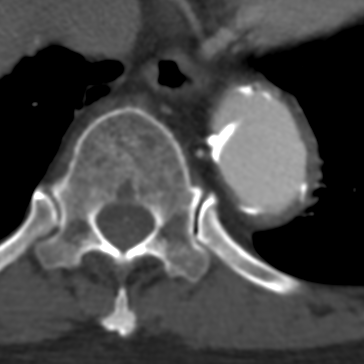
Transverse CT angiography image through the chest.
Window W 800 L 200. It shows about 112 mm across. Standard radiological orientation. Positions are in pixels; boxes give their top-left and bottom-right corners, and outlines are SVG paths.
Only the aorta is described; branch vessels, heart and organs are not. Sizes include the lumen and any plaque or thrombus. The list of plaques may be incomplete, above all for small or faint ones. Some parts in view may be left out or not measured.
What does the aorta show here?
Descending aorta: outline M250 80H264L299 109L316 152V179L310 196L290 218L279 222L252 220L235 205L204 146L215 100L233 84Z
- finding: mild dilatation
- size: short axis about 32 mm (oblique cut)
- contrast-filled lumen: outline M252 89L264 100L277 99L288 111L305 150L303 180L297 187V195L279 209L266 211L257 203H244L226 181L219 165L228 146L243 130L237 118H229L220 127L217 118L235 94L246 95Z, about 300 HU
- non-calcified wall material: outline M293 198L300 207L290 218L279 222L256 219L268 210H279Z, on the posterior side; outline M280 97L299 109L310 129L316 152V179L312 182L304 178V143L289 111L278 100Z, along the left wall
- calcified plaque: (x=215, y=140), on the right side; (x=246, y=90), on the anterior side; (x=250, y=210), on the posterior side; (x=303, y=187), on the left posterior side